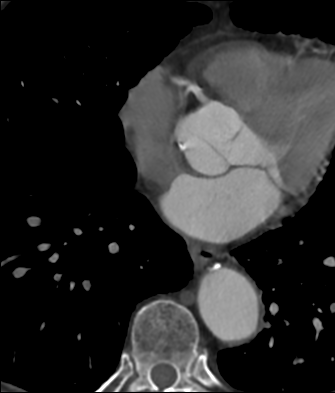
Transverse CT angiography image through the chest.
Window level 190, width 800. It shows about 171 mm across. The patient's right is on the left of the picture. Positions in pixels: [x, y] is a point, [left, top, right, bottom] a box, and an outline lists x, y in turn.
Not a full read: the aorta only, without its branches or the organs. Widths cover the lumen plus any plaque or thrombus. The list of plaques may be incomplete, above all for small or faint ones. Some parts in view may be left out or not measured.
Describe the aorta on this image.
Descending aorta [198, 263, 258, 341]: single lumen, without dissection or stenosis; this cut does not show the true width, about 30 mm wide, cut at a slant. Patent lumen: near 290 HU. Wall calcification: [217, 266], along the anterior wall.